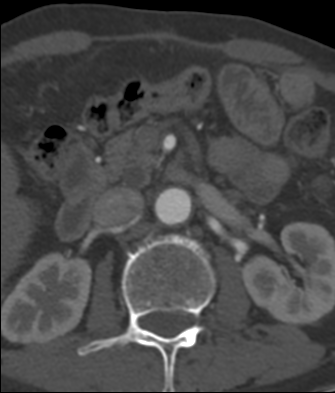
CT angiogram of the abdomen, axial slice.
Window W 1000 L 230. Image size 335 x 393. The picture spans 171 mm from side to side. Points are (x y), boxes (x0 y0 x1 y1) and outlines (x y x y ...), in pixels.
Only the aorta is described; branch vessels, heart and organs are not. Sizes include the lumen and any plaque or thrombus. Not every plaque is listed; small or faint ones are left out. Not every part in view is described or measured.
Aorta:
Abdominal aorta (157 189 189 222): not aneurysmal, dissected or narrowed, diameter about 18 mm.
Conclusion:
No aneurysm, dissection or stenosis here.